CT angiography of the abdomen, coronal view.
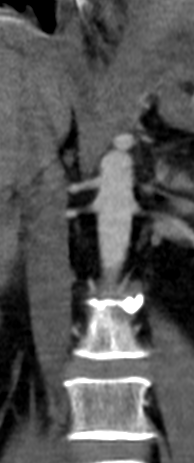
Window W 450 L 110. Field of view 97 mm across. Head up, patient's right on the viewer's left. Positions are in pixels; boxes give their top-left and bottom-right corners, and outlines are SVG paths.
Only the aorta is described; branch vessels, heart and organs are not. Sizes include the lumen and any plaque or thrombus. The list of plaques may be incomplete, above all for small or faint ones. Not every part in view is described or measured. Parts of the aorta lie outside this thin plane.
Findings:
Abdominal aorta x1=95 y1=135 x2=138 y2=276: not aneurysmal, dissected or narrowed, greatest width here about 19 mm.
Impression:
No aneurysm, dissection or stenosis here.